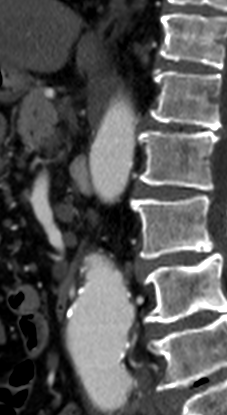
CT angiogram of the abdomen, sagittal view.
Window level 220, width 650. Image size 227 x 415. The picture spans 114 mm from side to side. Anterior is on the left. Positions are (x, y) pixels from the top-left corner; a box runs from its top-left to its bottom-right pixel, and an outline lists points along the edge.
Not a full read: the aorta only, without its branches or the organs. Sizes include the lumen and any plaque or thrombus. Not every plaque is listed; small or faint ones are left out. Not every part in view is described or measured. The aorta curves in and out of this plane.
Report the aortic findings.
Abdominal aorta (86, 95)-(137, 201): single lumen, without aneurysm or stenosis, only partly in this plane.
Abdominal aorta (65, 254)-(138, 369): aneurysmal dilatation, up to about 34 mm wide on this picture. Non-calcified wall material: outline (134, 322) (137, 323) (138, 328) (129, 339) (128, 332), about 70 HU. Wall calcification: (69, 313); (81, 290); (122, 355); (127, 345).